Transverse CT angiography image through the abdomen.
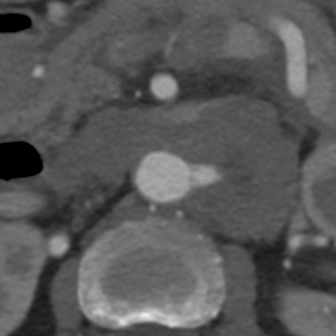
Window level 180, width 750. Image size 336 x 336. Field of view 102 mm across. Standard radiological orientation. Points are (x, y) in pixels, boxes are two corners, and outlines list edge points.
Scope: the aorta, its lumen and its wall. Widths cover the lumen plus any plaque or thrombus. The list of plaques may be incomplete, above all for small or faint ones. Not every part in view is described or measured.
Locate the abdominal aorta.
(137, 153)-(192, 201).
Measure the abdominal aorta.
Diameter about 16 mm.
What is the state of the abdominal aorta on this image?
Not aneurysmal, dissected or narrowed.
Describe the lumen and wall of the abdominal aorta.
Contrast-filled lumen: about 280 HU.